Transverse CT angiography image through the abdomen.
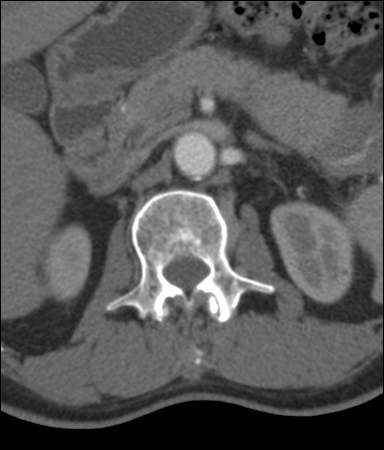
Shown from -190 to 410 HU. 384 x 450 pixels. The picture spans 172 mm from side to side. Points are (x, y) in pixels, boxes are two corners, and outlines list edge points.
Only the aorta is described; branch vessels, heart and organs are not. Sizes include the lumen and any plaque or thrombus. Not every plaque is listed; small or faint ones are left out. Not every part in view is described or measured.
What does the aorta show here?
[{"segment": "abdominal aorta", "location": "(176, 134)-(213, 174)", "finding": "single lumen, without aneurysm or stenosis", "size": "19 x 17 mm"}]